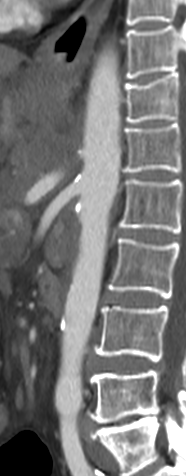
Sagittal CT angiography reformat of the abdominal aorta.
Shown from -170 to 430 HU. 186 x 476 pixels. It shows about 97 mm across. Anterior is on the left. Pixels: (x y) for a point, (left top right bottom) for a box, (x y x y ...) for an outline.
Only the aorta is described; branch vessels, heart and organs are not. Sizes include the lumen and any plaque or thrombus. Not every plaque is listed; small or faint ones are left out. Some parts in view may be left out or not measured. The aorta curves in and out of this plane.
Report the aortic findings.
[{"segment": "aorta from the diaphragm to the abdominal part", "location": "outline (103 57 114 61 117 103 123 106 119 168 107 211 96 307 80 357 75 422 62 418 56 392 62 323 81 252 75 179 85 160 79 150)", "finding": "not aneurysmal, dissected or narrowed", "size": "greatest width here about 20 mm", "calcified plaque": "(63 325); (77 179); (78 207)"}]